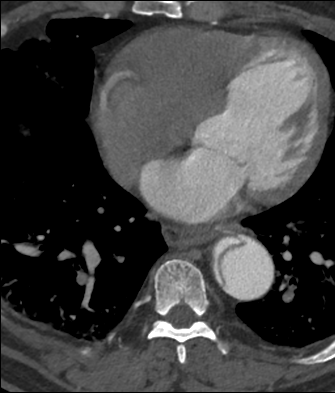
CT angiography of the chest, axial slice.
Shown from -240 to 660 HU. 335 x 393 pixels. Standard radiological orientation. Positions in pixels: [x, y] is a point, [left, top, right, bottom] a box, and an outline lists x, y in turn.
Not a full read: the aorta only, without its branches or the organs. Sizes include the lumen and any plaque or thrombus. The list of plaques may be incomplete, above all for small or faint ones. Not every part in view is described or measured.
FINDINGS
Descending thoracic aorta outline [238, 234, 243, 234, 258, 242, 268, 253, 273, 265, 273, 279, 268, 289, 257, 298, 236, 298, 226, 292, 215, 278, 214, 253, 212, 252, 215, 244, 224, 237, 236, 236]: dissection. True lumen: [222, 247], on the right anterior side. False lumen: [241, 280], near 400 HU.
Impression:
Dissection of the descending thoracic aorta.